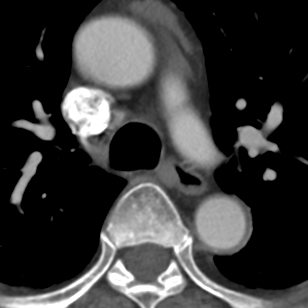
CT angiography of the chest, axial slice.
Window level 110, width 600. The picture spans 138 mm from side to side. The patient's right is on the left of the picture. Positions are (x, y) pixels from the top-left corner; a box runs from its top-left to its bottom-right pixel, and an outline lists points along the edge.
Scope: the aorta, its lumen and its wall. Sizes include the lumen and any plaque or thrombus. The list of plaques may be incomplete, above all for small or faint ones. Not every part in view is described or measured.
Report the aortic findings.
Ascending aorta: outline (110, 18) (132, 24) (143, 33) (151, 46) (151, 63) (148, 71) (135, 82) (115, 85) (100, 79) (77, 55) (77, 41) (81, 32) (95, 21)
- finding: not aneurysmal, dissected or narrowed
- size: diameter about 32 mm
Descending aorta: outline (219, 195) (238, 199) (246, 207) (251, 218) (248, 239) (239, 249) (228, 254) (219, 254) (208, 249) (196, 231) (199, 209) (209, 199)
- finding: no aneurysm, dissection or stenosis
- size: 27 x 25 mm
- lumen: (220, 223)
- non-calcified plaque or thrombus: (247, 226), along the left wall